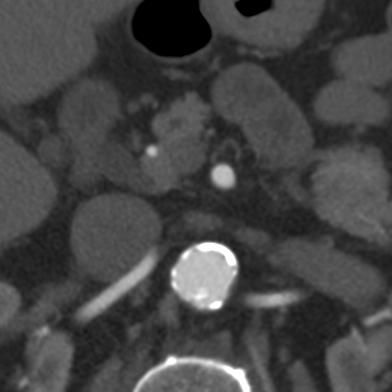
Axial CT angiography image of the abdomen.
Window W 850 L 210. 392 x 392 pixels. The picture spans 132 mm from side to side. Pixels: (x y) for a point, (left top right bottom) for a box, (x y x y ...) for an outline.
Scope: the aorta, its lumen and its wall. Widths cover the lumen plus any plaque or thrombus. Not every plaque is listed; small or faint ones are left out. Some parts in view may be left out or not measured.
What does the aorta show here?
Abdominal aorta (170 242 236 309): thickened wall, lumen only mildly narrowed, 24 x 22 mm. Patent lumen: outline (193 253 198 258 210 254 222 259 230 280 224 299 208 295 202 289 189 295 185 285 178 285 180 273 175 265), 55% of the cross-section, about 410 HU. Calcified plaque: (213 246), on the left anterior side; (216 305), on the posterior side.